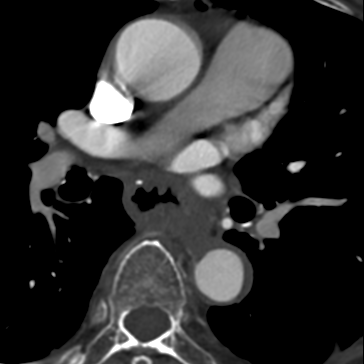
Transverse CT angiogram image through the chest.
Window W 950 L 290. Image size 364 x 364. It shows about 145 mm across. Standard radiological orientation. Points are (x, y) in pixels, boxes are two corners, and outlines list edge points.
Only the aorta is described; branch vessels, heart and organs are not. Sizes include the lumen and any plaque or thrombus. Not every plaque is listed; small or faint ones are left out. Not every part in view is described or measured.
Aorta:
Proximal ascending aorta (115, 20)-(198, 99): not aneurysmal, dissected or narrowed, diameter about 32 mm.
Descending thoracic aorta (193, 245)-(250, 303): not aneurysmal, dissected or narrowed, measuring 23 by 23 mm. Lumen: (219, 275). Non-calcified wall material: (245, 266), on the left anterior side.
Summary:
No aneurysm, dissection or stenosis here. Atherosclerosis, with non-calcified plaque or thrombus.